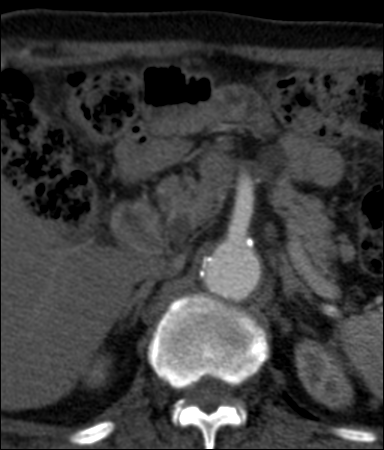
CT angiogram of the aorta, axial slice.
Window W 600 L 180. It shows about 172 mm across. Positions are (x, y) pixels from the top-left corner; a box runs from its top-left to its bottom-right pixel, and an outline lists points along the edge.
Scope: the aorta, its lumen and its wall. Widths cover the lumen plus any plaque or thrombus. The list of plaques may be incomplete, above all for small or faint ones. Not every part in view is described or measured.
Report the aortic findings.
Aorta (203, 236)-(260, 299): mild dilatation, 28 x 24 mm. Calcified plaque: (209, 259), along the right anterior wall; (249, 242), along the left anterior wall.